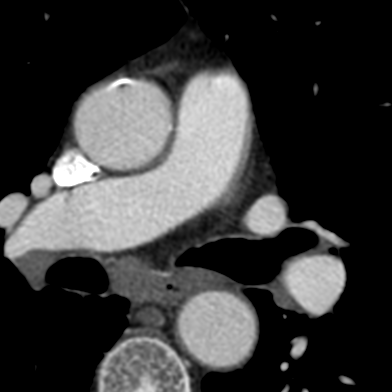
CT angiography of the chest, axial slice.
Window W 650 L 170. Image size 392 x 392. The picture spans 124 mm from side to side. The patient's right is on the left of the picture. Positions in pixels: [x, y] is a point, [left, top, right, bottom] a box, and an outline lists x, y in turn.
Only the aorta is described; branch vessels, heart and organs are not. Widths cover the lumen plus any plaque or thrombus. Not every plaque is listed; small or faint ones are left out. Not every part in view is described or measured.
Aorta:
Ascending aorta [74, 78, 170, 170]: not aneurysmal, dissected or narrowed, measuring 31 by 29 mm.
Descending thoracic aorta [175, 289, 257, 368]: single lumen, without aneurysm or stenosis, 27 x 25 mm. Lumen: about 290 HU.
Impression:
No aneurysm, dissection or stenosis here.